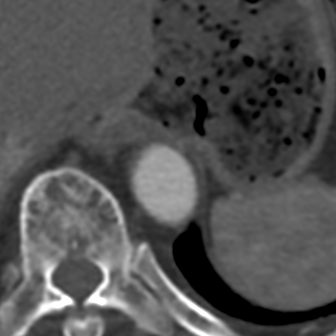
Transverse CT angiography image through the aorta.
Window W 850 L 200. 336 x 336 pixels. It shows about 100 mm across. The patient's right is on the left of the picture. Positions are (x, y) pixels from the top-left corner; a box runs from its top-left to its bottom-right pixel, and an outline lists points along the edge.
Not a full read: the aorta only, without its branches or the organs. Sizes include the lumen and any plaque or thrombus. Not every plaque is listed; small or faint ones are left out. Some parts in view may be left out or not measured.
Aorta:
Aorta (133, 145)-(195, 221): not aneurysmal, dissected or narrowed, short axis about 18 mm (oblique cut). Lumen: near 310 HU.
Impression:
No aneurysm, dissection or stenosis here.